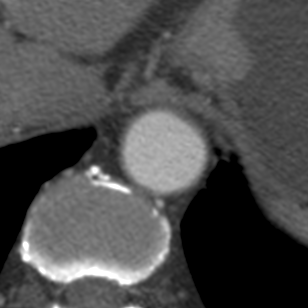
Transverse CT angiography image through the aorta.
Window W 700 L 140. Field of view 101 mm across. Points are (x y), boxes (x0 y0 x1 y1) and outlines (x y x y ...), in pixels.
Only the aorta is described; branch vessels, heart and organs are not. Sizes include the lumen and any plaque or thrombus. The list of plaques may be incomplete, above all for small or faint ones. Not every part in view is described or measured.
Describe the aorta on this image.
Aorta: (125 113 204 191)
- finding: no aneurysm, dissection or stenosis
- size: measuring 26 by 25 mm
- lumen: about 260 HU